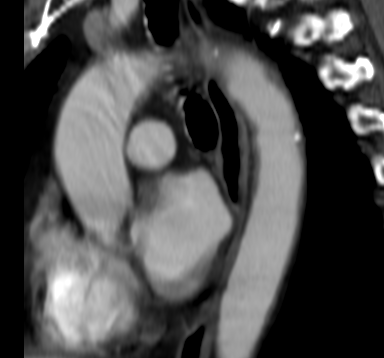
CT angiogram, oblique sagittal view along the aortic arch.
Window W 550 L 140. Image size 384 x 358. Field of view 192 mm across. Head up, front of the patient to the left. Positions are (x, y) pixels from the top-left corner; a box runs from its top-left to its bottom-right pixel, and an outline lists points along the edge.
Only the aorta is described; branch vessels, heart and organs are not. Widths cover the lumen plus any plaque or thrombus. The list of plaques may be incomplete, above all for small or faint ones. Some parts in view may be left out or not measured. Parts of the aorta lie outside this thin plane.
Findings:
Ascending aorta (56, 52)-(156, 204): single lumen, without aneurysm or stenosis, greatest width here about 34 mm.
Descending aorta outline (243, 55) (261, 66) (277, 90) (288, 94) (304, 148) (305, 167) (298, 172) (305, 177) (299, 179) (294, 231) (285, 262) (251, 349) (246, 357) (221, 357) (222, 299) (259, 184) (254, 176) (260, 170) (253, 164) (254, 130) (228, 89) (227, 64): single lumen, without aneurysm or stenosis, cut off-center by this plane. Non-calcified plaque or thrombus: outline (236, 99) (249, 115) (248, 119) (245, 119) (236, 108); (257, 159); (299, 146). Calcified plaque: (296, 137).
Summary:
No aneurysm, dissection or stenosis here. Calcified and non-calcified wall material.